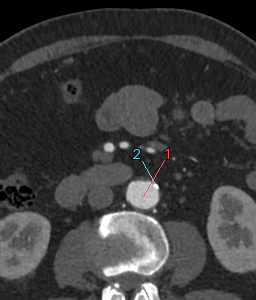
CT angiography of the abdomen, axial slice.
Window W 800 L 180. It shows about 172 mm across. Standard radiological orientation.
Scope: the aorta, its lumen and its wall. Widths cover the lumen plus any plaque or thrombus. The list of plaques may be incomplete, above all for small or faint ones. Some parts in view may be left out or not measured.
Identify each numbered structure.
1. Patent lumen of the abdominal aorta.
2. Wall calcification in the abdominal aorta.
No aneurysm, dissection or stenosis here. Atherosclerosis, with aortic wall calcification.